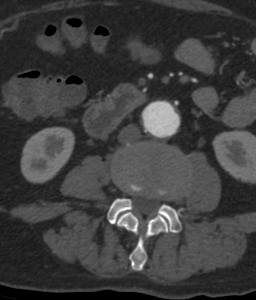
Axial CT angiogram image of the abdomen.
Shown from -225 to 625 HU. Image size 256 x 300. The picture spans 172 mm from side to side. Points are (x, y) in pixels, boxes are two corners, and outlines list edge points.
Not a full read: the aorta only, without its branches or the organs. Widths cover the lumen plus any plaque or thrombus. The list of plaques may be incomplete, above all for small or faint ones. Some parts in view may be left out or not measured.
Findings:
Abdominal aorta (142, 101)-(180, 138): aneurysmal, about 26 mm across.
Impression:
Aneurysm of the abdominal aorta.